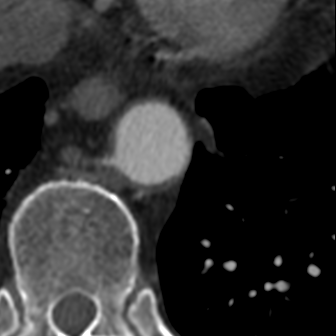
CT angiogram of the chest, axial slice.
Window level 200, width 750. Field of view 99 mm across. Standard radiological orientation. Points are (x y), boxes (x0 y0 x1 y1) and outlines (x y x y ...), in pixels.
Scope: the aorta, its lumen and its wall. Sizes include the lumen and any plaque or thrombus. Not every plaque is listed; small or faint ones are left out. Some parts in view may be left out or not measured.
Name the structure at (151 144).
Patent lumen of the descending thoracic aorta.
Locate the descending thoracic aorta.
Outline (147 104 166 107 180 121 187 144 182 165 161 181 132 179 117 165 121 121 133 109).
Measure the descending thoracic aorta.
Diameter about 22 mm.
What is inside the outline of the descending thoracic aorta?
Patent lumen: about 280 HU.
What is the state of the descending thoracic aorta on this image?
No aneurysm, dissection or stenosis.